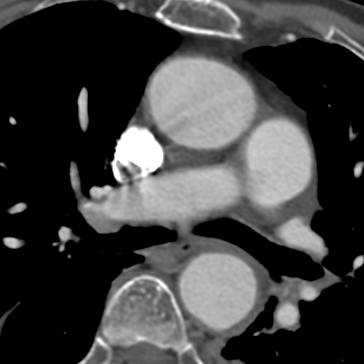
Axial CT angiography image of the chest.
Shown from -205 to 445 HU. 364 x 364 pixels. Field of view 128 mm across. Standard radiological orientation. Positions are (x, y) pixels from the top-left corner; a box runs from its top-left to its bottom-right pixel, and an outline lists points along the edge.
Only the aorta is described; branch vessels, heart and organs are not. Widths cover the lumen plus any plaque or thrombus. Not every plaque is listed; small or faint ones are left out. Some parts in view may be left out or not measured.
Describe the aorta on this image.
[{"segment": "ascending aorta", "location": "(149, 58)-(255, 149)", "finding": "slightly wide (borderline), with no dissection or stenosis", "size": "38 x 32 mm", "patent lumen": "near 240 HU"},
{"segment": "descending thoracic aorta", "location": "(179, 253)-(257, 330)", "finding": "no aneurysm, dissection or stenosis", "size": "about 28 mm across"}]